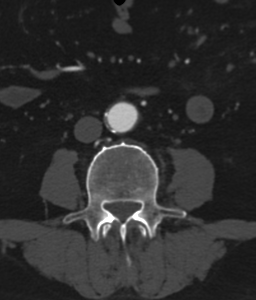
CT angiography of the abdomen, axial slice.
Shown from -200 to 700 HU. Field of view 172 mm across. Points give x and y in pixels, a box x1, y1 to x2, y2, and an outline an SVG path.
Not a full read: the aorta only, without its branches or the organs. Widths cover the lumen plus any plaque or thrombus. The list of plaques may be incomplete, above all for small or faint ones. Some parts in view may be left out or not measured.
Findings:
Abdominal aorta x1=104 y1=102 x2=137 y2=132: not aneurysmal, dissected or narrowed, 24 x 21 mm.
Conclusion:
No aneurysm, dissection or stenosis here.